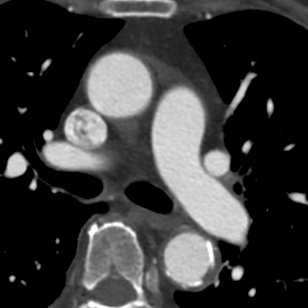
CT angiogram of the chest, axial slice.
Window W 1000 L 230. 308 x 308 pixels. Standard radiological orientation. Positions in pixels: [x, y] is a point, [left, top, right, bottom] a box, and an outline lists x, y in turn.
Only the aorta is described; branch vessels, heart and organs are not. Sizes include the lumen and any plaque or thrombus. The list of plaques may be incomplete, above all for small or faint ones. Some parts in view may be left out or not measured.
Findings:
Ascending aorta [88, 54, 151, 116]: not aneurysmal, dissected or narrowed.
Descending aorta [163, 233, 225, 291]: not aneurysmal, dissected or narrowed. Patent lumen: [187, 258]. Non-calcified plaque or thrombus: outline [214, 274, 217, 274, 217, 281, 201, 288, 202, 277], on the left posterior side, about 60 HU. Calcified plaque: [196, 283], on the posterior side; [210, 249], on the left side.
Impression:
No aneurysm, dissection or stenosis here. Atherosclerosis, with calcified plaque and non-calcified plaque or thrombus.